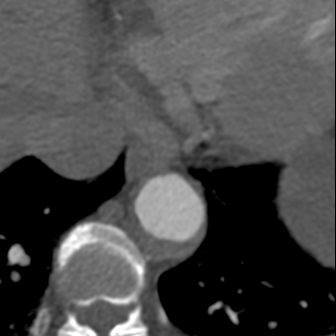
CT angiogram of the chest, axial slice.
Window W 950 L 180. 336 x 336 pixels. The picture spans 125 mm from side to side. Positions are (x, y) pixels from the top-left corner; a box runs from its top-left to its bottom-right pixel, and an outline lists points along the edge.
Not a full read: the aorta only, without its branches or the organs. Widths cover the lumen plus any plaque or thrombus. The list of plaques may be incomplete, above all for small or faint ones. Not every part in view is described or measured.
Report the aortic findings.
Descending thoracic aorta outline (166, 174) (176, 174) (191, 187) (199, 197) (206, 216) (206, 227) (200, 240) (189, 251) (177, 256) (166, 256) (148, 249) (135, 229) (135, 202) (140, 191) (151, 178): single lumen, without aneurysm or stenosis, about 29 mm across. Contrast-filled lumen: outline (166, 174) (176, 174) (182, 178) (202, 203) (202, 222) (186, 240) (159, 238) (146, 231) (135, 211) (135, 202) (144, 185) (151, 178), near 350 HU. Non-calcified plaque or thrombus: outline (136, 218) (146, 232) (171, 241) (186, 241) (203, 222) (206, 227) (200, 240) (189, 251) (166, 256) (148, 249) (140, 241) (135, 229), along the posterior wall.